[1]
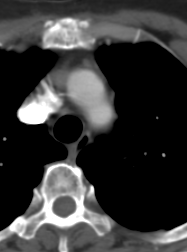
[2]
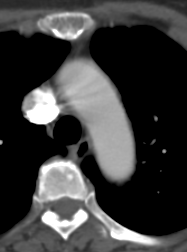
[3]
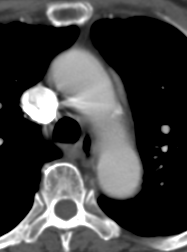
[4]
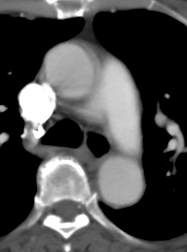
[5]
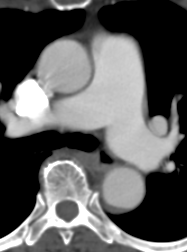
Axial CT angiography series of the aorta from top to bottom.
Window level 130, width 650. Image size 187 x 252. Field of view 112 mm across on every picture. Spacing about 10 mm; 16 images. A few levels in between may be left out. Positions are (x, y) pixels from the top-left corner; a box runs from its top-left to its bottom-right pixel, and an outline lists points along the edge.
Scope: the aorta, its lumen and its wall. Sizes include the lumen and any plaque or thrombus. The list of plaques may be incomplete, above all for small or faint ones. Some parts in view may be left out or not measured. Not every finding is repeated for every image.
Image 1. Aortic arch outline (79, 72) (91, 72) (102, 85) (102, 101) (110, 109) (110, 116) (102, 123) (95, 122) (91, 118) (88, 107) (70, 95) (68, 82) (75, 73): not aneurysmal, dissected or narrowed, only partly in this plane.
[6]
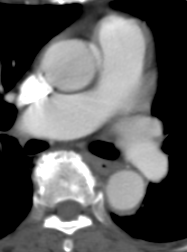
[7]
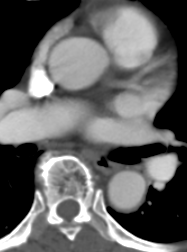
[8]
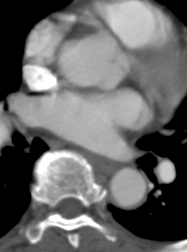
Image 6. Ascending aorta (40, 39)-(100, 90): single lumen, without aneurysm or stenosis, about 30 mm wide, cut at a slant. Descending aorta (107, 171)-(142, 209): not aneurysmal, dissected or narrowed, diameter about 23 mm.
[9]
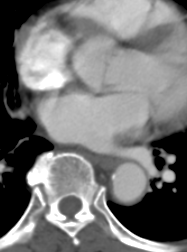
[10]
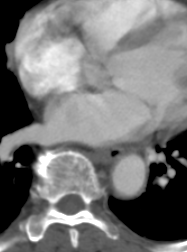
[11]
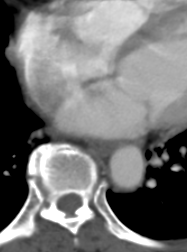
Image 9. Descending aorta (109, 161)-(146, 204): single lumen, without aneurysm or stenosis, 26 x 23 mm. Patent lumen: (129, 181). Non-calcified plaque or thrombus: (136, 200), on the posterior side.
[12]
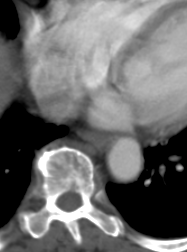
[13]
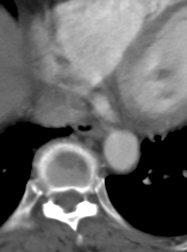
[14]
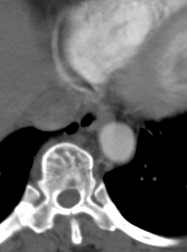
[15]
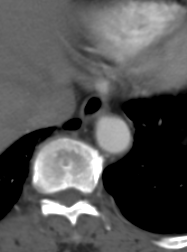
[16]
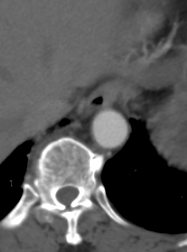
Image 12. Descending aorta (110, 139)-(139, 177): not aneurysmal, dissected or narrowed, short axis about 18 mm (oblique cut).
IMPRESSION
No aneurysm, dissection or stenosis on these images. Atherosclerosis, with non-calcified plaque or thrombus.